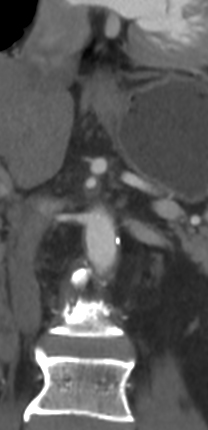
Coronal CT angiogram reformat of the abdominal aorta.
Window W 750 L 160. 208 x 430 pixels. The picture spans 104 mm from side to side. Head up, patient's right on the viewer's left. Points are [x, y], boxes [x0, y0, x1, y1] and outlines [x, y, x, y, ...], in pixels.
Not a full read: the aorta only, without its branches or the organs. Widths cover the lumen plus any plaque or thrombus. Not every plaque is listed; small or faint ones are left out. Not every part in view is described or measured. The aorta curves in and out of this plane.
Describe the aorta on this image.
Abdominal aorta outline [92, 211, 100, 211, 107, 216, 114, 235, 119, 239, 119, 245, 115, 247, 112, 260, 106, 267, 98, 267, 88, 255, 87, 225, 83, 216]: not aneurysmal, dissected or narrowed, up to about 14 mm wide on this picture. Wall calcification: [117, 240].